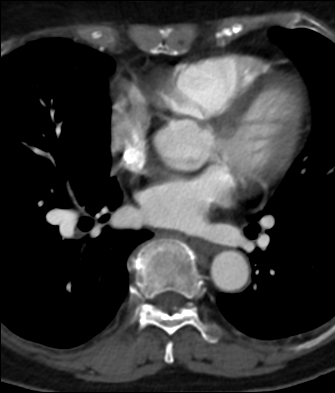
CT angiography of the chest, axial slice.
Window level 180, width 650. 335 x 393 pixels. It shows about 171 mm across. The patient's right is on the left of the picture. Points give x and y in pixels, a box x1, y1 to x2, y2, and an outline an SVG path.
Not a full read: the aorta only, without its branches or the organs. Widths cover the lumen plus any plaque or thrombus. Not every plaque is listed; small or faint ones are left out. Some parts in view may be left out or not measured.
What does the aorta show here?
Descending thoracic aorta: outline M223 253L237 254L247 266L244 282L233 289L220 286L212 273L215 259Z
- finding: not aneurysmal, dissected or narrowed
- size: measuring 19 by 18 mm